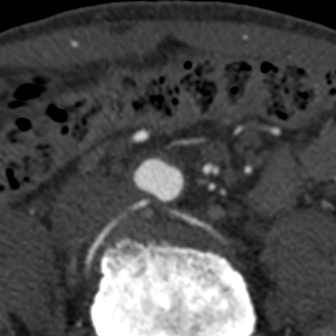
Axial CT angiogram image of the abdomen.
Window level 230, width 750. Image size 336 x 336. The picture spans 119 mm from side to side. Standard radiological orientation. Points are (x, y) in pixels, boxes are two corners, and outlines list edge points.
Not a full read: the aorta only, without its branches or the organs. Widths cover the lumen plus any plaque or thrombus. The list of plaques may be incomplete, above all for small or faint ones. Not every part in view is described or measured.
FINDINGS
Abdominal aorta (135, 159)-(181, 199): not aneurysmal, dissected or narrowed, short axis about 13 mm (oblique cut).
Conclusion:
No aneurysm, dissection or stenosis here.